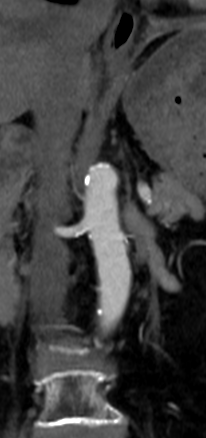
Coronal CT angiography reformat of the abdominal aorta.
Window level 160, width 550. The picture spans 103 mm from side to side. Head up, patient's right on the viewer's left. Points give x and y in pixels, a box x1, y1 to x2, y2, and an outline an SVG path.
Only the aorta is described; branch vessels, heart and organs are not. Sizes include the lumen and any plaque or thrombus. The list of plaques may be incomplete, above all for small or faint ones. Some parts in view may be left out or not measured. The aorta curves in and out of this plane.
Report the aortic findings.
Abdominal aorta x1=82 y1=164 x2=130 y2=331: not aneurysmal, dissected or narrowed, cut off-center by this plane. Non-calcified plaque or thrombus: (x=97, y=318). Wall calcification: (x=87, y=179); (x=100, y=311).